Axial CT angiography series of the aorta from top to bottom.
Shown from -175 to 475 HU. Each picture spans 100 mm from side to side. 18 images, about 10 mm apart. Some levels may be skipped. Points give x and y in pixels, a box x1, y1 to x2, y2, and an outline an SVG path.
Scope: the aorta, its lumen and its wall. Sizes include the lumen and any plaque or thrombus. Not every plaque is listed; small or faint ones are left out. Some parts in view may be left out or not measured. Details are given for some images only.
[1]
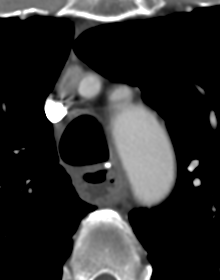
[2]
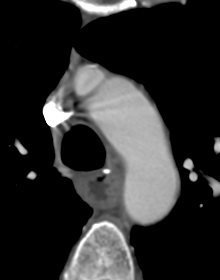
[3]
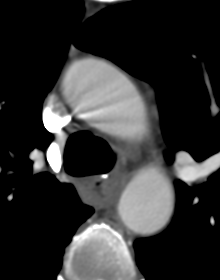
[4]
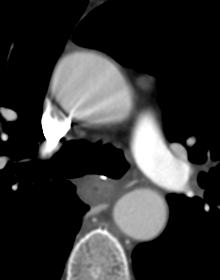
Image 4. Ascending aorta x1=52 y1=52 x2=130 y2=121: no aneurysm, dissection or stenosis, short axis about 29 mm (oblique cut). Descending aorta x1=114 y1=189 x2=164 y2=238: not aneurysmal, dissected or narrowed, measuring 24 by 23 mm.
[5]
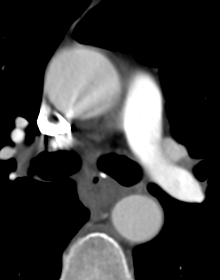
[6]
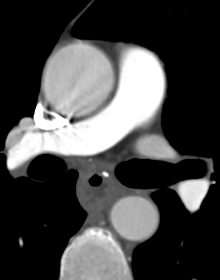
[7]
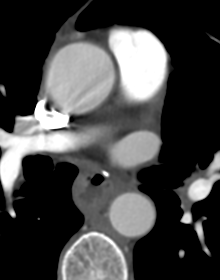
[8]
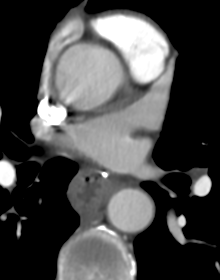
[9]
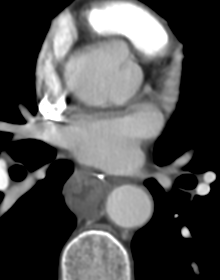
Image 5. Ascending aorta x1=44 y1=46 x2=120 y2=117: no aneurysm, dissection or stenosis, diameter about 33 mm. Descending aorta x1=112 y1=196 x2=160 y2=241: not aneurysmal, dissected or narrowed, 22 x 21 mm.
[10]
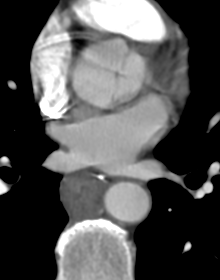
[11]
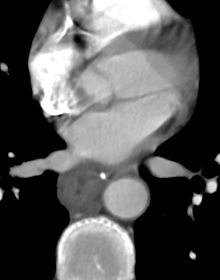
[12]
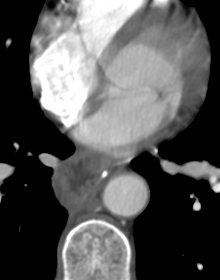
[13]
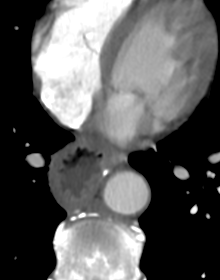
Image 13. Descending aorta x1=105 y1=172 x2=147 y2=213: not aneurysmal, dissected or narrowed, diameter about 20 mm.
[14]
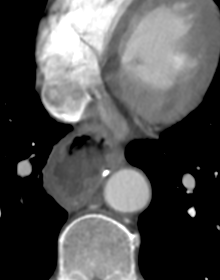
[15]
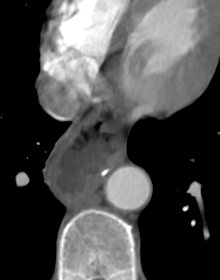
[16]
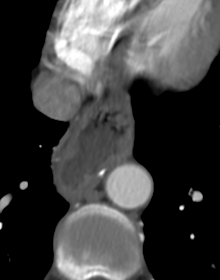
Image 15. Descending aorta x1=106 y1=167 x2=148 y2=208: no aneurysm, dissection or stenosis, measuring 20 by 19 mm.
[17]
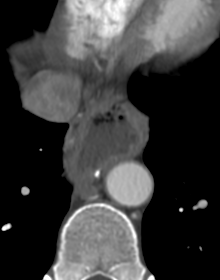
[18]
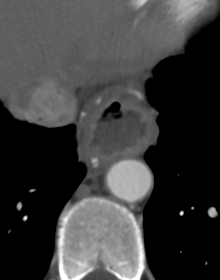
Image 18. Descending aorta x1=108 y1=161 x2=149 y2=201: no aneurysm, dissection or stenosis, diameter about 19 mm.
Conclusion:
No aneurysm, dissection or stenosis on these images.